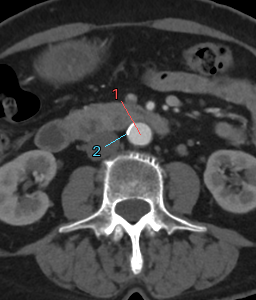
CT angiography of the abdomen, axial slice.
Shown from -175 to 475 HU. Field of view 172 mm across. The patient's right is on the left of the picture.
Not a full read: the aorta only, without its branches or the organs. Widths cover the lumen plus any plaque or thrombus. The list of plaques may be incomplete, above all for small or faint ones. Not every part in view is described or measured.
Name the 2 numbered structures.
1. Contrast-filled lumen of the abdominal aorta.
2. Calcified plaque in the abdominal aorta.
No aneurysm, dissection or stenosis here. Atherosclerosis, with aortic wall calcification.